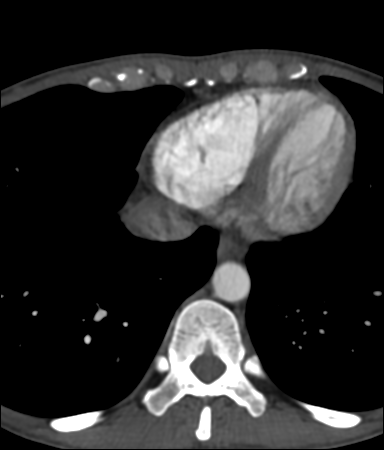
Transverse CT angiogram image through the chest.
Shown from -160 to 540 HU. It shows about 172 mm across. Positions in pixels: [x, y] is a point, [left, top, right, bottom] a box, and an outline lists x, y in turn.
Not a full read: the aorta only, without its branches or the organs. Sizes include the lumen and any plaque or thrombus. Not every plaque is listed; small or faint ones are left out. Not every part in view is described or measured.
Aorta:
Descending thoracic aorta [213, 263, 248, 300]: normal, 18 x 16 mm.
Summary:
Normal aorta here.